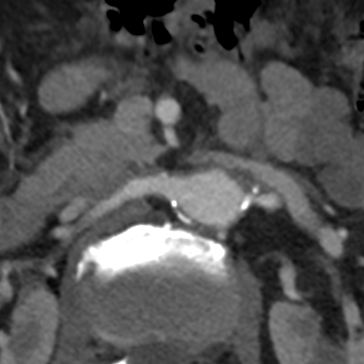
Axial CT angiogram image of the abdomen.
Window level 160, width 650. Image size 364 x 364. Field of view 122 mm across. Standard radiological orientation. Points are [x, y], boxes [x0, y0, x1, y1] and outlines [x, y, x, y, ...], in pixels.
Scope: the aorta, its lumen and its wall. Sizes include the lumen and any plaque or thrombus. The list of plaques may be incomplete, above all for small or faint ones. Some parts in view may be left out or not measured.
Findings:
Abdominal aorta [176, 173, 243, 232]: no aneurysm, dissection or stenosis, diameter about 22 mm. Wall calcification: [181, 216], along the right posterior wall.
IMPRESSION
No aneurysm, dissection or stenosis here. Atherosclerosis, with calcified plaque.